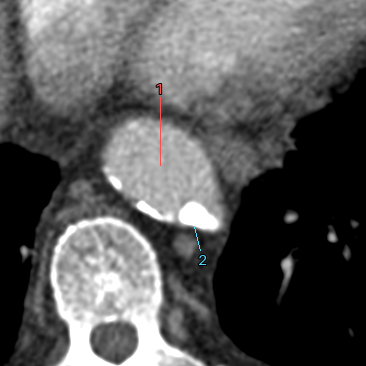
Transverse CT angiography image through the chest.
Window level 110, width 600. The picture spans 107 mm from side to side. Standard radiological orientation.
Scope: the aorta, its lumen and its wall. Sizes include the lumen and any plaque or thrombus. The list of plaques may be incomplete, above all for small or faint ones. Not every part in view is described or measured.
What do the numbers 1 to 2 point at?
1. Lumen of the descending thoracic aorta.
2. Calcified plaque in the descending thoracic aorta.
No aneurysm, dissection or stenosis here. Aortic wall calcification.